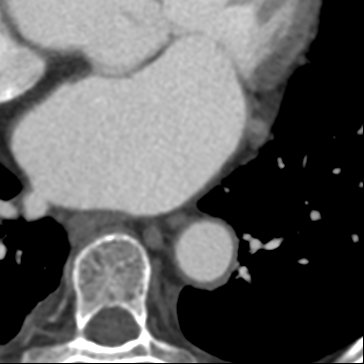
CT angiography of the chest, axial slice.
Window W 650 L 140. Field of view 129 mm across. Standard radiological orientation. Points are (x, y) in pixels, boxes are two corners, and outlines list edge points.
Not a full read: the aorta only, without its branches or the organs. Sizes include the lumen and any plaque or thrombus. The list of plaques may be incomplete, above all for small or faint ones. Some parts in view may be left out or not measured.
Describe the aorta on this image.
Descending aorta: outline (197, 222) (217, 222) (225, 226) (236, 241) (236, 266) (232, 274) (217, 285) (197, 285) (186, 278) (178, 266) (178, 241)
- finding: not aneurysmal, dissected or narrowed
- size: 23 x 22 mm
- contrast-filled lumen: outline (203, 222) (223, 228) (230, 239) (227, 266) (211, 280) (190, 276) (180, 266) (176, 254) (182, 236) (194, 224)
- non-calcified wall material: outline (231, 255) (236, 256) (232, 274) (224, 282) (212, 285) (211, 281) (226, 270), on the left posterior side, near 70 HU